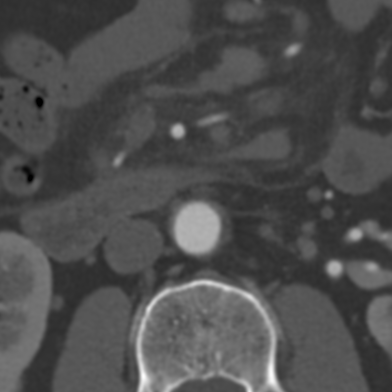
CT angiogram of the abdomen, axial slice.
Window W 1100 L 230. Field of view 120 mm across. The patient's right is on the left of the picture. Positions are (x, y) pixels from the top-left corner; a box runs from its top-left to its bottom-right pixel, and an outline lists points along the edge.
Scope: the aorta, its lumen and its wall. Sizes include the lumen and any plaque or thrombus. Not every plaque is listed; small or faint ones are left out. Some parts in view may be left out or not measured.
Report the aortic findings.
Abdominal aorta: (170, 200)-(230, 256)
- finding: not aneurysmal, dissected or narrowed
- size: about 18 mm across
- contrast-filled lumen: outline (192, 202) (203, 202) (219, 218) (215, 244) (199, 254) (186, 252) (174, 238) (174, 220), near 430 HU
- non-calcified plaque or thrombus: (225, 232), on the left side, near 20 HU